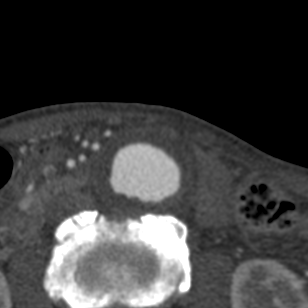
Transverse CT angiogram image through the abdomen.
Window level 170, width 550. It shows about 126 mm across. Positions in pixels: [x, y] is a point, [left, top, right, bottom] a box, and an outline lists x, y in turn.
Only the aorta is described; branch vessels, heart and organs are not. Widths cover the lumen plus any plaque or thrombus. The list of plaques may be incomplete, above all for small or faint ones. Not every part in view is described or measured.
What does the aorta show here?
Abdominal aorta [93, 124, 187, 216]: aneurysm, about 38 mm across. Lumen: outline [132, 144, 156, 147, 174, 161, 179, 169, 179, 186, 174, 193, 158, 202, 146, 202, 137, 195, 128, 197, 114, 190, 111, 183, 114, 157, 121, 148], about 280 HU. Non-calcified plaque or thrombus: [118, 140], around most of the circumference.